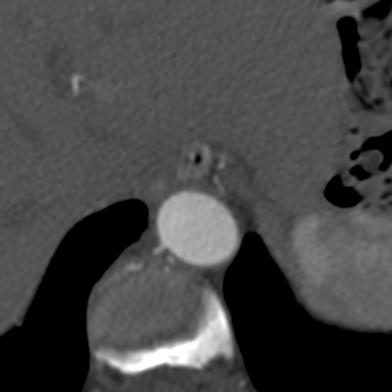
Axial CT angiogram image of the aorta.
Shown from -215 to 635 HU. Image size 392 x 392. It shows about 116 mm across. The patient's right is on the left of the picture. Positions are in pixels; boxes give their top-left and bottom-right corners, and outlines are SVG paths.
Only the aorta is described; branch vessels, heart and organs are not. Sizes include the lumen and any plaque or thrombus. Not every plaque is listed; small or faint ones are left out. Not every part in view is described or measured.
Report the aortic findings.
Aorta x1=159 y1=194 x2=235 y2=263: no aneurysm, dissection or stenosis, measuring 25 by 20 mm.